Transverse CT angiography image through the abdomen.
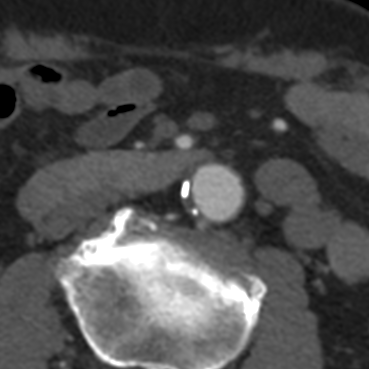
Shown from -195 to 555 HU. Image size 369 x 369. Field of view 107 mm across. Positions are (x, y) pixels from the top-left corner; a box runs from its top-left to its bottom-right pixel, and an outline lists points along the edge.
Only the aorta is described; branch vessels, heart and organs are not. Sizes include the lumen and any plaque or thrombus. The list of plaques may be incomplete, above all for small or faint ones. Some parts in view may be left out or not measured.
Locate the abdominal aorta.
(182, 164)-(243, 225).
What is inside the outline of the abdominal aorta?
Contrast-filled lumen: (216, 192). Non-calcified wall material: (189, 204), on the right posterior side, near 30 HU. Calcified plaque: (185, 189), on the right side; (195, 211), along the right posterior wall.
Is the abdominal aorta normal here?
Not aneurysmal, dissected or narrowed.
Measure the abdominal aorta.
Measuring 18 by 18 mm.